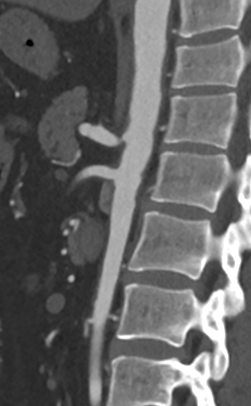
CT angiography of the abdomen, sagittal view.
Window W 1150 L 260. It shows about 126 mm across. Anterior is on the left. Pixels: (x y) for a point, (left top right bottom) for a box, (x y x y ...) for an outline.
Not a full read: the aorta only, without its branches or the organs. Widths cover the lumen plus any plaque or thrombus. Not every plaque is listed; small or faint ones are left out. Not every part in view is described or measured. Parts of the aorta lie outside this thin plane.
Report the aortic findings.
Aorta from the descending thoracic part to the abdominal part outline (137 0 169 0 159 78 160 100 152 129 151 152 140 173 108 313 101 329 95 329 92 321 95 301 110 238 115 191 113 171 121 164 126 147 124 135 130 124 136 73 134 17): normal, greatest width here about 16 mm.